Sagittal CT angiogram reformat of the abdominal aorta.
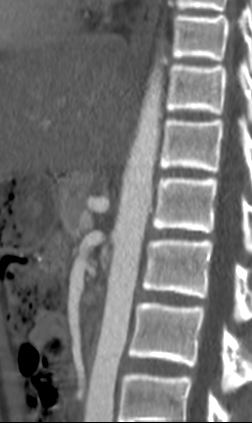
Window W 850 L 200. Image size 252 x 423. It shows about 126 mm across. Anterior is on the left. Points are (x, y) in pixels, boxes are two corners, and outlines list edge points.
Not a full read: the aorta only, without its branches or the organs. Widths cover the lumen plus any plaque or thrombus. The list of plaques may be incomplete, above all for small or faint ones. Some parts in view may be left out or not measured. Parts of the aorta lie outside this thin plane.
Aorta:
Aorta from the diaphragm to the abdominal part outline (154, 71) (160, 71) (161, 91) (157, 119) (159, 134) (151, 173) (151, 204) (140, 244) (126, 339) (115, 373) (112, 417) (111, 421) (84, 421) (111, 274) (114, 249) (111, 236) (119, 214) (123, 176) (137, 136) (145, 98): normal, greatest width here about 16 mm.
Impression:
Normal aorta here.